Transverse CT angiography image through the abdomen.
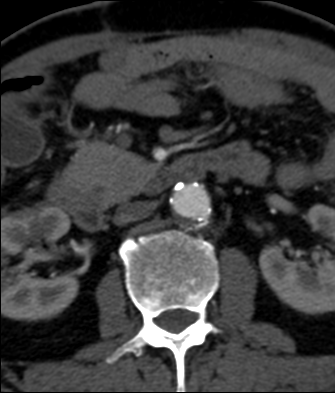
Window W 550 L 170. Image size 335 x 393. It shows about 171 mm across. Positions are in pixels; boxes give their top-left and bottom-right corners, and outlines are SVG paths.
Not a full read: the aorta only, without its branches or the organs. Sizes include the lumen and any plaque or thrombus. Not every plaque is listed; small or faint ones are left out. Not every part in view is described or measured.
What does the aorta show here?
Abdominal aorta x1=169 y1=182 x2=211 y2=231: not aneurysmal, dissected or narrowed, short axis about 21 mm (oblique cut). Patent lumen: (x=191, y=201), near 260 HU. Non-calcified wall material: outline M174 212L186 217H195L202 227L200 229L195 227L191 231L185 222L183 224L174 220Z, on the posterior side. Calcified plaque: (x=171, y=200), along the right wall; (x=179, y=186), on the right anterior side; (x=195, y=184), on the anterior side; (x=200, y=219), along the left posterior wall; (x=209, y=210), on the left side.